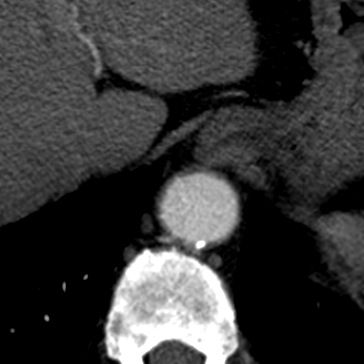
Transverse CT angiography image through the aorta.
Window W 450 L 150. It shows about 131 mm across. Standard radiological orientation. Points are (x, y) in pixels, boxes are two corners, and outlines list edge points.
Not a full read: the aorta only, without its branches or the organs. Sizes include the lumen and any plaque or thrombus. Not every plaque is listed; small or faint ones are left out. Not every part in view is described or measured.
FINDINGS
Aorta (159, 165)-(238, 248): single lumen, without aneurysm or stenosis, diameter about 29 mm. Non-calcified wall material: outline (193, 165) (212, 167) (224, 177) (219, 179) (213, 172) (204, 171) (182, 177) (178, 175) (179, 171), along the anterior wall. Calcified plaque: (200, 244), on the posterior side.
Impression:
No aneurysm, dissection or stenosis here. Calcified and non-calcified wall material.